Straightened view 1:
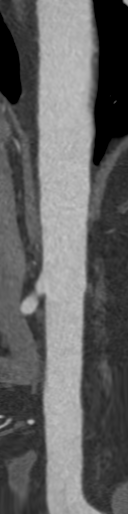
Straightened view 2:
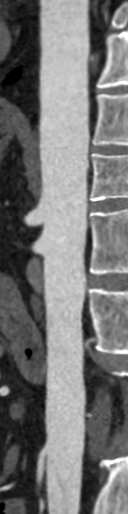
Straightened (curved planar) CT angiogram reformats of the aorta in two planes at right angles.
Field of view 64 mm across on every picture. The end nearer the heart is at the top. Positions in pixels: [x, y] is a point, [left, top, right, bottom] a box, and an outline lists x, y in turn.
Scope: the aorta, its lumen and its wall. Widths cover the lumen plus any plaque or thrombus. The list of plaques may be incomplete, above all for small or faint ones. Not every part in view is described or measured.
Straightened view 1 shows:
Aorta from the descending thoracic part to the abdominal part outline [38, 0, 89, 0, 90, 7, 92, 52, 87, 105, 91, 141, 78, 397, 81, 409, 80, 490, 85, 502, 99, 513, 50, 513, 47, 500, 46, 295, 36, 286, 44, 263, 39, 177, 41, 49]: normal, up to about 26 mm wide on this picture.
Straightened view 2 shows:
Aorta from the descending thoracic part to the abdominal part outline [41, 0, 88, 1, 89, 138, 82, 255, 86, 287, 80, 312, 84, 437, 77, 513, 49, 513, 47, 494, 47, 305, 44, 257, 36, 250, 44, 225, 36, 223, 32, 214, 40, 203, 43, 190, 39, 147]: normal, up to about 24 mm wide on this picture.
IMPRESSION
Normal aorta here.